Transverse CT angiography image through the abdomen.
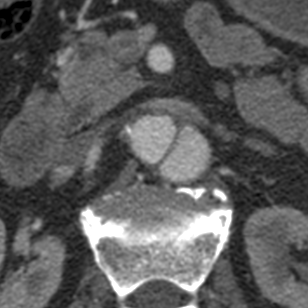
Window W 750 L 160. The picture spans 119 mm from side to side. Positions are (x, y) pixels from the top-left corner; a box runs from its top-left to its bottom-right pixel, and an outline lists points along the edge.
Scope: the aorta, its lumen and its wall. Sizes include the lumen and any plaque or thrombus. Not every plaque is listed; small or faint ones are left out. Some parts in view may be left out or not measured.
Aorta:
Abdominal aorta outline (146, 115) (168, 115) (179, 127) (190, 127) (204, 139) (208, 157) (192, 178) (171, 180) (157, 164) (143, 161) (134, 152) (125, 128): dissection, with two lumens, about 21 mm wide, cut at a slant. True lumen: (151, 137), along the right anterior wall, about 280 HU. False lumen: outline (185, 127) (190, 127) (204, 139) (208, 157) (192, 178) (176, 180) (175, 175) (166, 177) (160, 166) (179, 144) (179, 135), along the left posterior wall, about 240 HU.
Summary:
Dissection of the abdominal aorta.